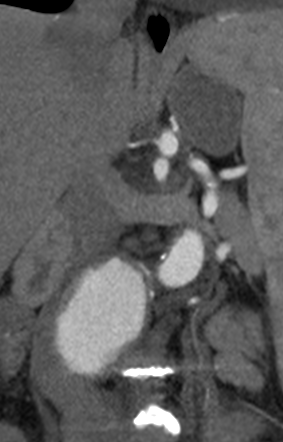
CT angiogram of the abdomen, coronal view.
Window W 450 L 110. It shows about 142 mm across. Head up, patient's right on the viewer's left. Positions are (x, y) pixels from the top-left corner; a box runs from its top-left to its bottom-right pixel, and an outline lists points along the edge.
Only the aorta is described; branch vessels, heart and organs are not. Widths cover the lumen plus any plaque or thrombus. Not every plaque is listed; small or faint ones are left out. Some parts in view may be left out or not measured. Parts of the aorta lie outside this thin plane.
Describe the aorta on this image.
Abdominal aorta outline (185, 231) (194, 231) (201, 241) (203, 247) (201, 265) (196, 275) (190, 280) (181, 285) (166, 285) (159, 277) (159, 271) (165, 262) (162, 256) (169, 254) (177, 239) (181, 238): single lumen, without aneurysm or stenosis, greatest width here about 16 mm.
Abdominal aorta outline (105, 258) (120, 258) (142, 273) (148, 302) (137, 335) (122, 347) (121, 355) (113, 356) (112, 369) (81, 375) (71, 370) (55, 348) (56, 321) (65, 310) (61, 307) (76, 292) (75, 284) (89, 268) (102, 268): aneurysmal dilatation, only partly in this plane. Non-calcified wall material: (107, 365), near 90 HU.